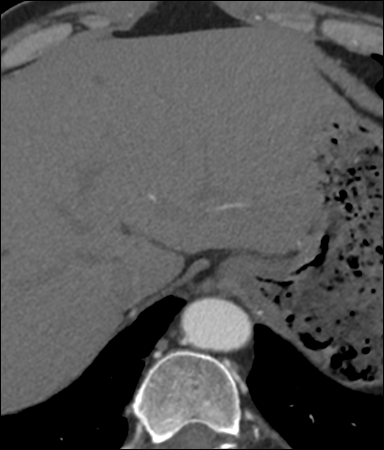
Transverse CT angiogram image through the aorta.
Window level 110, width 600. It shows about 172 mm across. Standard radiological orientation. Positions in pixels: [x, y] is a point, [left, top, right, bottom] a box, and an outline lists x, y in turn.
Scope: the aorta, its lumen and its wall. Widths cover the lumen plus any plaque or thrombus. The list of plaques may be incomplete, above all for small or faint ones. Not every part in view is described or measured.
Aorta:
Aorta outline [202, 299, 225, 300, 246, 315, 249, 321, 249, 335, 242, 345, 230, 350, 215, 350, 198, 347, 185, 338, 183, 314, 189, 305]: single lumen, without aneurysm or stenosis, about 23 mm wide, cut at a slant.
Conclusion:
No aneurysm, dissection or stenosis here.